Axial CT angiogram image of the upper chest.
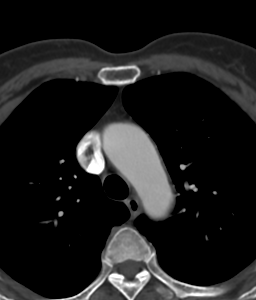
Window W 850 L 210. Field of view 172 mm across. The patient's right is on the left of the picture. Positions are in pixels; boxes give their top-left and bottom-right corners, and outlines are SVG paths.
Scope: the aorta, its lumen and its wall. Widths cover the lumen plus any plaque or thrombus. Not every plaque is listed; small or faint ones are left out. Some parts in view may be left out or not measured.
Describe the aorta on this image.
[{"segment": "aortic arch", "location": "outline M114 124H126L138 128L146 135L154 148L171 193V199L168 206L162 214H151L145 208L143 200L133 184L114 164L104 150V132L110 125Z", "finding": "not aneurysmal, dissected or narrowed", "size": "cut lengthwise, about 28 mm wide"}]